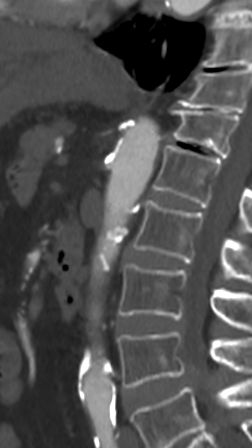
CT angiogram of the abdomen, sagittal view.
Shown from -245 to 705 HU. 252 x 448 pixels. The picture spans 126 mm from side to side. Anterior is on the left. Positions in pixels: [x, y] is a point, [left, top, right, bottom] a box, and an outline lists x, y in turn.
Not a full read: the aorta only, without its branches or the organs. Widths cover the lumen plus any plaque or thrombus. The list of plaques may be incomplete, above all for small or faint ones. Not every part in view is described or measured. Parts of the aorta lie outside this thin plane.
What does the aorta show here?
Abdominal aorta: outline [137, 115, 157, 121, 162, 142, 111, 276, 98, 287, 105, 296, 102, 346, 113, 370, 117, 426, 88, 426, 76, 386, 77, 360, 89, 345, 83, 308, 93, 288, 86, 273, 105, 213, 110, 173, 103, 163, 128, 118]
- finding: single lumen, without aneurysm or stenosis
- size: up to about 22 mm wide on this picture
- patent lumen: [96, 387]; [132, 171]
- non-calcified wall material: outline [98, 291, 104, 295, 104, 306, 102, 308, 94, 303, 88, 319, 83, 308, 85, 300, 91, 293, 95, 295]; outline [90, 322, 97, 325, 102, 324, 101, 343, 89, 343, 89, 337, 94, 333, 89, 330]; [112, 266]
- wall calcification: [83, 369]; [106, 267]; [107, 367]; [109, 158]; [112, 407]; [118, 239]